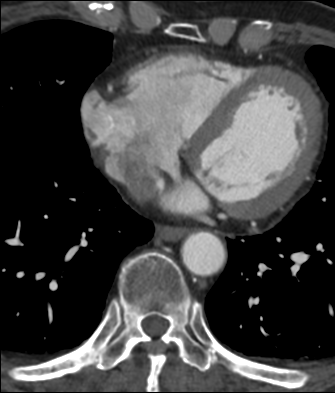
Transverse CT angiography image through the aorta.
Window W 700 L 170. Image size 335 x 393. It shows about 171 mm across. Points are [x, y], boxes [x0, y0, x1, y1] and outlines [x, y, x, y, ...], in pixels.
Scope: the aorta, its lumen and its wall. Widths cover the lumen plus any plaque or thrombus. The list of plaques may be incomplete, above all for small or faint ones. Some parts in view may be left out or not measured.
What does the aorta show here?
Aorta outline [198, 233, 211, 234, 222, 247, 222, 261, 210, 273, 195, 273, 183, 259, 187, 240]: no aneurysm, dissection or stenosis, 21 x 20 mm.